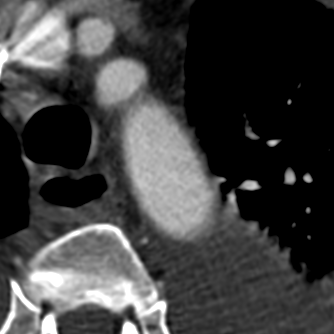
CT angiogram of the upper chest, axial slice.
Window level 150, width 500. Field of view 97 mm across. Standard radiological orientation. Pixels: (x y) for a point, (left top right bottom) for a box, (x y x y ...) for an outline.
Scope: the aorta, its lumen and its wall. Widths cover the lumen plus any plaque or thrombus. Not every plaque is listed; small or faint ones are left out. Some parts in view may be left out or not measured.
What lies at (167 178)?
Lumen of the aortic arch.
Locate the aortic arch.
Outline (132 100 156 102 173 117 189 140 202 174 214 188 212 222 193 239 179 239 160 230 132 192 123 149 123 119).
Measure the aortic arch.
Seen along its length, about 21 mm in width.
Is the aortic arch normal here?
No aneurysm, dissection or stenosis.
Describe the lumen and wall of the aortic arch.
Lumen: near 240 HU.